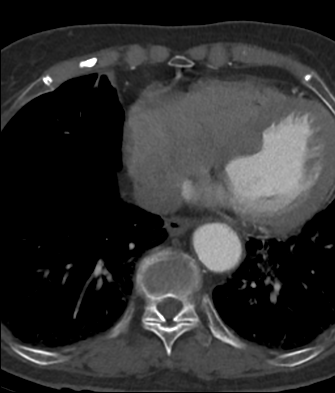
Axial CT angiography image of the aorta.
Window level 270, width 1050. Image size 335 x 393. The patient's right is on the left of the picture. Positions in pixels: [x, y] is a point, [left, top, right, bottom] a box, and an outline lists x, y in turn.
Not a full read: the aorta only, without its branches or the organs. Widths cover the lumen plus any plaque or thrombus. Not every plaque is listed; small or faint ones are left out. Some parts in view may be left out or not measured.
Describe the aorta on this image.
Aorta: [191, 221, 243, 273]
- finding: not aneurysmal, dissected or narrowed
- lumen: outline [216, 223, 222, 224, 223, 227, 225, 225, 228, 227, 229, 232, 235, 233, 240, 244, 239, 257, 228, 269, 210, 269, 199, 258, 195, 249, 195, 232, 203, 225], near 460 HU
- non-calcified plaque or thrombus: [195, 254], on the right posterior side